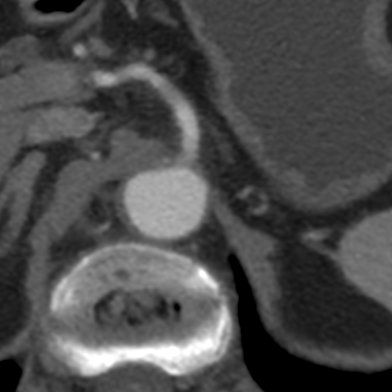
Transverse CT angiogram image through the aorta.
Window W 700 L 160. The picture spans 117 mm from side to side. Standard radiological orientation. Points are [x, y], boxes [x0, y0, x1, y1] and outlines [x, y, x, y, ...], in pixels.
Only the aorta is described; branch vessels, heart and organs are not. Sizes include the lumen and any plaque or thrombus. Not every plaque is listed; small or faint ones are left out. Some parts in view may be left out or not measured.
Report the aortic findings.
Aorta: outline [170, 167, 188, 167, 206, 185, 204, 208, 197, 224, 186, 233, 174, 238, 154, 238, 131, 222, 124, 193, 127, 183, 138, 174]
- finding: not aneurysmal, dissected or narrowed
- size: measuring 25 by 22 mm